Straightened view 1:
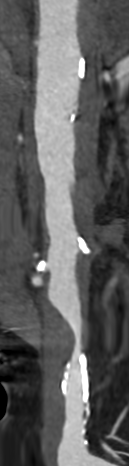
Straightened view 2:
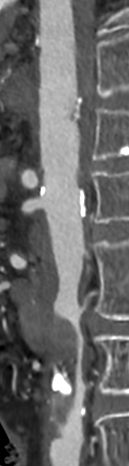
Straightened (curved planar) CT angiogram reformats of the aorta in two planes at right angles.
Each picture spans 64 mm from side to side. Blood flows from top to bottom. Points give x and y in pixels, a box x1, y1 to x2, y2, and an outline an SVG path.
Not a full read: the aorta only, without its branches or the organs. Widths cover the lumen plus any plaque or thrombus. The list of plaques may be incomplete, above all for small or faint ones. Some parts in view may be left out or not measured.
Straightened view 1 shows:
Aorta from the descending thoracic part to the abdominal part: x1=31 y1=0 x2=107 y2=465
- finding: dissection
- size: up to about 29 mm wide on this picture
- true lumen: (x=56, y=72); (x=72, y=452)
- false lumen: outline M48 300L67 320L75 338L71 359L62 364L58 385L65 400L66 416L57 451L58 465H48L43 453L47 442L43 440L42 427L48 405L43 329L49 324L46 315Z; outline M87 68L95 93L86 169L88 201L94 205L92 222L87 224L89 234L84 236L77 234L73 224L69 187L74 180L73 123L80 116L74 110L79 81Z; outline M77 0H90L91 5L88 10L91 22L88 25L90 28L88 35L91 39L88 49V57L92 62L90 66L86 61L88 58L80 53L75 32L77 30L75 23Z
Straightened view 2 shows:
Aorta from the descending thoracic part to the abdominal part: outline M39 0H91L93 138L83 196L88 255L80 316L86 384L80 465H49L45 459V250L43 217L34 206L43 188L31 176L41 163Z
- finding: dissection
- size: greatest width here about 26 mm
- true lumen: (x=55, y=101)
- false lumen: (x=61, y=341); (x=81, y=31)
Very bright spots ring the wall: stent struts or dense calcium.
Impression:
Dissection of the descending aorta and abdominal aorta.